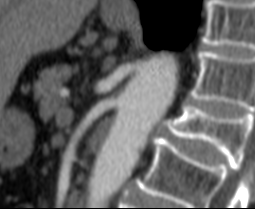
Sagittal CT angiography reformat of the abdominal aorta.
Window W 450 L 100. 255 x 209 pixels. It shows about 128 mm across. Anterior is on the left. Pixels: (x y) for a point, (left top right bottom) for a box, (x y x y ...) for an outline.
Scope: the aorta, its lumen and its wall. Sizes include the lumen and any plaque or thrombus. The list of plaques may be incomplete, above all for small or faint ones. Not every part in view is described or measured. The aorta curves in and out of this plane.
FINDINGS
Aorta from the diaphragm to the abdominal part outline (153 57 171 57 172 59 175 82 170 103 152 125 143 145 138 149 134 165 120 186 104 199 102 207 88 207 91 198 91 177 101 149 119 112 116 99 121 96 136 75 134 65 148 62): no aneurysm, dissection or stenosis, greatest width here about 22 mm.
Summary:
No aneurysm, dissection or stenosis here.